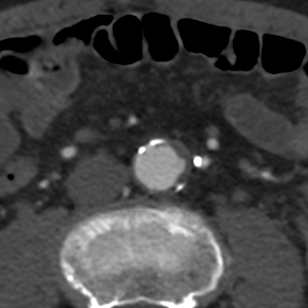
CT angiography of the abdomen, axial slice.
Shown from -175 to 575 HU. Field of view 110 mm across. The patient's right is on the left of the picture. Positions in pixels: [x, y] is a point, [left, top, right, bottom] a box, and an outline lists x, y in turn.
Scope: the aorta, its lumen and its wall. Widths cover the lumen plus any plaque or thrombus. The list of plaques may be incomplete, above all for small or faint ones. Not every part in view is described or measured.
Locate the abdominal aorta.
[135, 139, 191, 189].
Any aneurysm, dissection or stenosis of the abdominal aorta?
Single lumen, without aneurysm or stenosis.
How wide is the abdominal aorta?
21 x 18 mm.
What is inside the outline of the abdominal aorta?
Contrast-filled lumen: [158, 167]. Non-calcified plaque or thrombus: outline [170, 141, 181, 141, 189, 149, 191, 165, 188, 169, 184, 167, 184, 160, 179, 159, 168, 145], along the left anterior wall. Calcified plaque: [141, 150], along the right anterior wall; [179, 187], on the left posterior side.